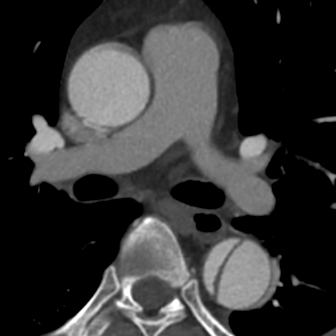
CT angiogram of the chest, axial slice.
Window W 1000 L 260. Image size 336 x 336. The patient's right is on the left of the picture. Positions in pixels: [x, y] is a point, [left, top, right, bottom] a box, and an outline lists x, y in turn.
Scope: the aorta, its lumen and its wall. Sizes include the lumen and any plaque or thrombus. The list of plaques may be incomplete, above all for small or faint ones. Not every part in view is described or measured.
Findings:
Ascending aorta outline [106, 43, 118, 43, 130, 49, 130, 52, 144, 65, 148, 75, 148, 101, 142, 111, 133, 120, 116, 127, 84, 124, 72, 108, 68, 96, 70, 73, 78, 59, 86, 51]: no dissection or stenosis seen.
Descending thoracic aorta outline [229, 238, 249, 240, 257, 244, 267, 254, 271, 266, 267, 288, 253, 304, 243, 308, 229, 308, 221, 304, 207, 290, 203, 280, 203, 270, 209, 252, 217, 244]: dissection, with two lumens. True lumen: [217, 256], along the right anterior wall, near 400 HU. False lumen: outline [244, 240, 257, 244, 267, 254, 271, 274, 267, 288, 253, 304, 243, 308, 229, 308, 217, 300, 217, 293, 234, 249], on the left posterior side, about 380 HU.
IMPRESSION
Dissection of the descending thoracic aorta.